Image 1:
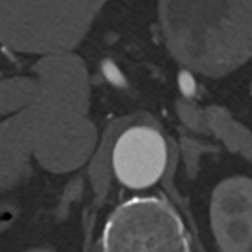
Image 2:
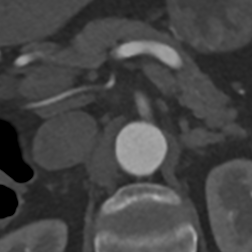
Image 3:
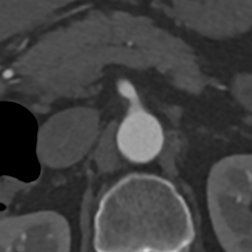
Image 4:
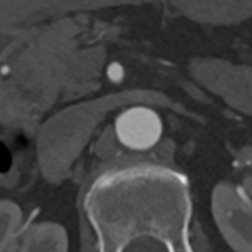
Consecutive axial CT angiography images running from head to feet.
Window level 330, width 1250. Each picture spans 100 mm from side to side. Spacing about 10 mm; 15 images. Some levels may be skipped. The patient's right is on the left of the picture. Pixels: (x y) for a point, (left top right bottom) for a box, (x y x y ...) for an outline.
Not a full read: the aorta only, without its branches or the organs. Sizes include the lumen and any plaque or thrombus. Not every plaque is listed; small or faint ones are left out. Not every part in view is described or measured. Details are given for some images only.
Image 2. Abdominal aorta outline (130 124 152 126 164 138 164 155 150 172 136 174 128 171 118 159 118 136): single lumen, without aneurysm or stenosis, measuring 20 by 19 mm.
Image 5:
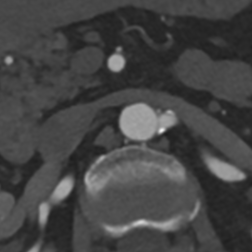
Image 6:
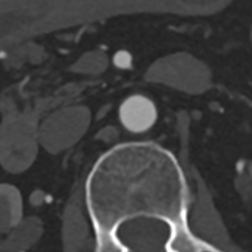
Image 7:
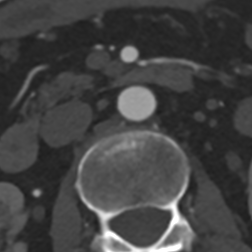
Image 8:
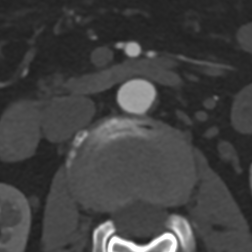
Image 5. Abdominal aorta outline (136 104 147 106 162 119 162 128 144 139 134 139 121 128 123 111): no aneurysm, dissection or stenosis, 17 x 14 mm. Wall calcification: (161 129), along the left wall.
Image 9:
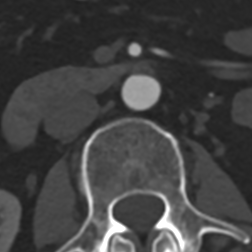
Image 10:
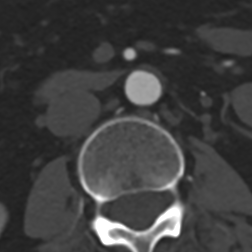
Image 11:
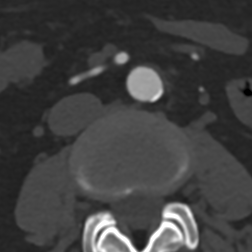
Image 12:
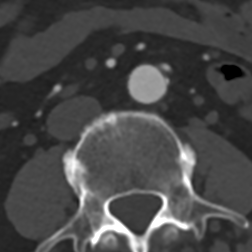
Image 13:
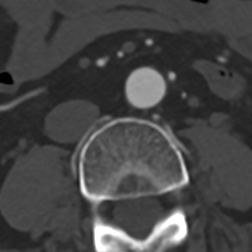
Image 9. Abdominal aorta outline (130 77 148 77 157 82 159 92 149 106 135 108 124 99 124 84): no aneurysm, dissection or stenosis, 15 x 13 mm.
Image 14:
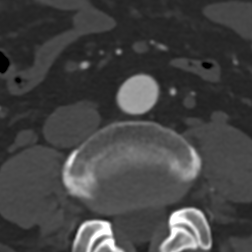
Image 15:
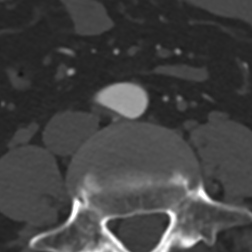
Image 15. Abdominal aorta outline (118 84 133 85 144 93 145 106 138 115 125 115 101 101 101 94): no aneurysm, dissection or stenosis, short axis about 12 mm, close to where it divides.
IMPRESSION
No aneurysm, dissection or stenosis on these images. Atherosclerosis, with calcified and non-calcified wall material.